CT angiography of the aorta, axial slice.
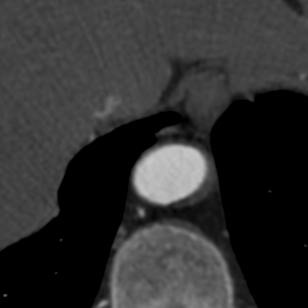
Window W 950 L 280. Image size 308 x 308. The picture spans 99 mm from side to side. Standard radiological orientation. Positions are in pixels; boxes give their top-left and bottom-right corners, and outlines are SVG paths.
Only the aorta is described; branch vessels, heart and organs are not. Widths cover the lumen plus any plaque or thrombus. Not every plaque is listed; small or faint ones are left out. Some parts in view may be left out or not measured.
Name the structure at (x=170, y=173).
Lumen of the aorta.
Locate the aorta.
x1=137 y1=147 x2=203 y2=200.
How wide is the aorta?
Short axis about 16 mm (oblique cut).
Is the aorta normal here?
Not aneurysmal, dissected or narrowed.
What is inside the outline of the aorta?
Lumen: about 500 HU.